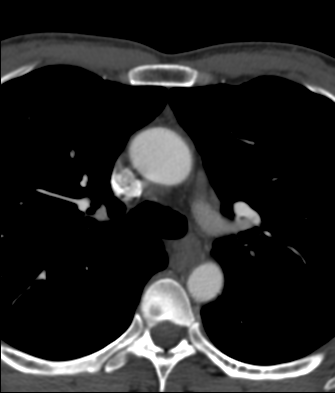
Transverse CT angiogram image through the chest.
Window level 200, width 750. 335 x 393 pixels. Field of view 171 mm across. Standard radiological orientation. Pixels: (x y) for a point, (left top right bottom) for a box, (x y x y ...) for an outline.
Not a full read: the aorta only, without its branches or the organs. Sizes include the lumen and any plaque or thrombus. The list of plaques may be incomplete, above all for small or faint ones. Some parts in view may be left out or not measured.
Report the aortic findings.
Ascending aorta: (131 127 189 185)
- finding: not aneurysmal, dissected or narrowed
- size: measuring 33 by 27 mm
- patent lumen: near 350 HU
Descending aorta: (187 263 222 300)
- finding: unremarkable
- size: measuring 20 by 17 mm